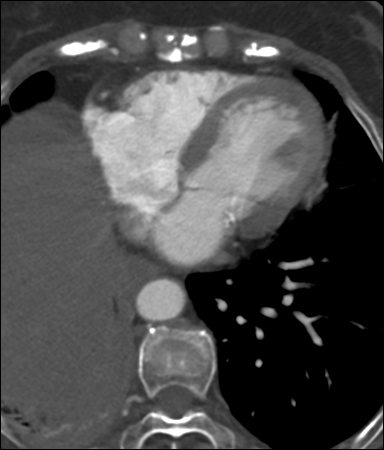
Axial CT angiogram image of the chest.
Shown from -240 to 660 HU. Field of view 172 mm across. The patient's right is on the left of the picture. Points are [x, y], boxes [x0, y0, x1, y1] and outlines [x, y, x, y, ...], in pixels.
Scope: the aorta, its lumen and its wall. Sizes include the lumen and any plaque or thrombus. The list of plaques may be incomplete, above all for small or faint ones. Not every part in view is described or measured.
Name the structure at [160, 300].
Contrast-filled lumen of the descending aorta.
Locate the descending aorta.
Outline [157, 281, 167, 281, 179, 288, 180, 308, 171, 317, 147, 317, 138, 305, 141, 291].
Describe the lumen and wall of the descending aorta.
Contrast-filled lumen: near 360 HU.
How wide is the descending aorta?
20 x 17 mm.
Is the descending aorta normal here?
Single lumen, without aneurysm or stenosis.